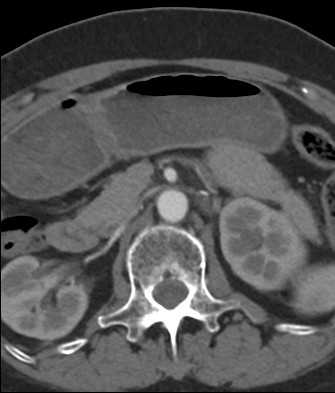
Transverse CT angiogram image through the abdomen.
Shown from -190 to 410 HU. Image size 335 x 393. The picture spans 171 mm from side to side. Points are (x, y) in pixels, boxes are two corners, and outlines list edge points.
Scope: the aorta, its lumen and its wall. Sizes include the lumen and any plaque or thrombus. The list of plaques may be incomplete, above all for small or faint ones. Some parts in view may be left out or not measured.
FINDINGS
Abdominal aorta outline (165, 191) (177, 191) (186, 199) (186, 209) (180, 219) (168, 220) (161, 215) (159, 198): not aneurysmal, dissected or narrowed, 16 x 14 mm.
Conclusion:
No aneurysm, dissection or stenosis here.